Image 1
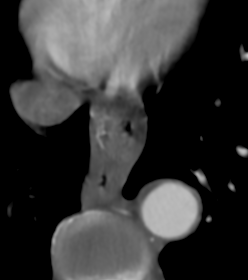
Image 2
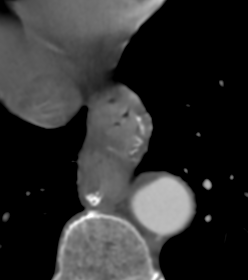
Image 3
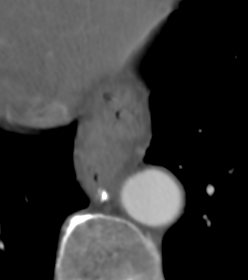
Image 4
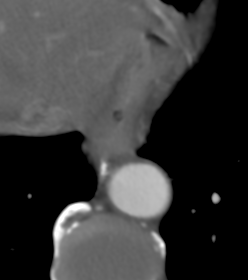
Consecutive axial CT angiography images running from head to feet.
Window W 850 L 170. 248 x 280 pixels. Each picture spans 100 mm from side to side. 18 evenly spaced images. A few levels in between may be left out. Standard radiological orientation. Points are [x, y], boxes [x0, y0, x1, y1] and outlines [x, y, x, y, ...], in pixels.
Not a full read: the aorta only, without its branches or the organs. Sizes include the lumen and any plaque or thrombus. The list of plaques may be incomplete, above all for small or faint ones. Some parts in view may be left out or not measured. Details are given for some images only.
Image 1. Descending thoracic aorta [137, 179, 198, 240]: no aneurysm, dissection or stenosis, measuring 25 by 25 mm. Patent lumen: [170, 210]. Non-calcified plaque or thrombus: [149, 189], along the right anterior wall.
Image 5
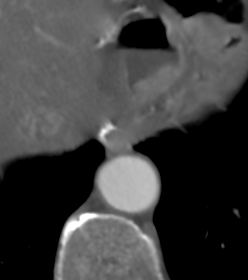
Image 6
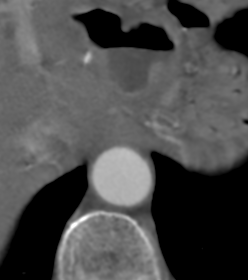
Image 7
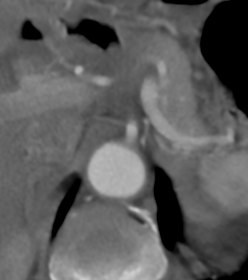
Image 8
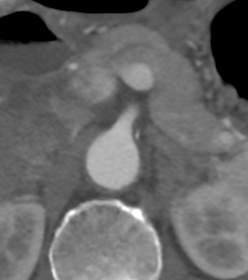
Image 8. Aorta [86, 129, 138, 188]: not aneurysmal, dissected or narrowed, diameter about 22 mm.
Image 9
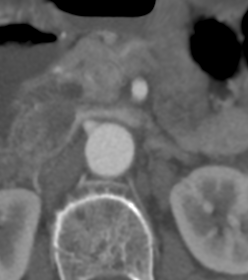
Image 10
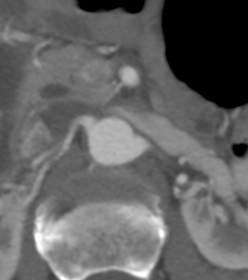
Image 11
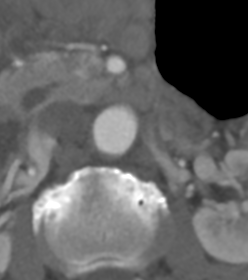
Image 11. Abdominal aorta [94, 108, 135, 153]: no aneurysm, dissection or stenosis, about 18 mm across.
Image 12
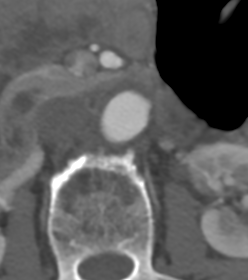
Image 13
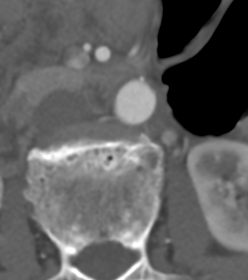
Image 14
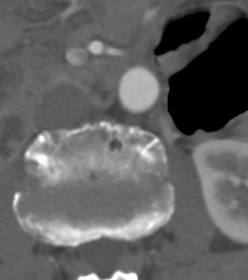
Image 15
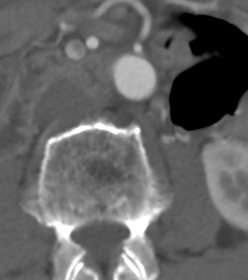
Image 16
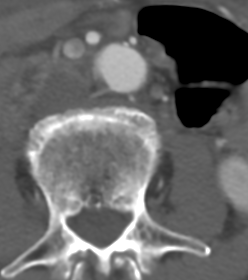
Image 16. Abdominal aorta [96, 44, 145, 92]: no aneurysm, dissection or stenosis, measuring 21 by 18 mm.
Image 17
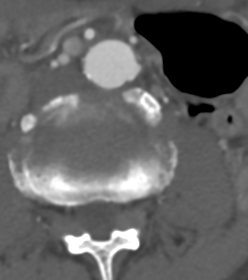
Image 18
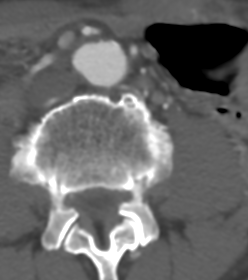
Image 18. Abdominal aorta [74, 41, 125, 85]: single lumen, without aneurysm or stenosis, 22 x 18 mm.
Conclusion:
No aneurysm, dissection or stenosis on these images. Atherosclerosis, with non-calcified plaque or thrombus.